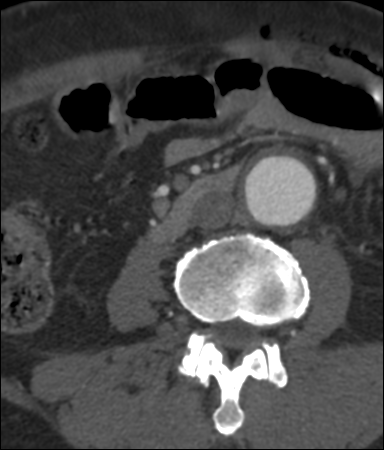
Transverse CT angiography image through the abdomen.
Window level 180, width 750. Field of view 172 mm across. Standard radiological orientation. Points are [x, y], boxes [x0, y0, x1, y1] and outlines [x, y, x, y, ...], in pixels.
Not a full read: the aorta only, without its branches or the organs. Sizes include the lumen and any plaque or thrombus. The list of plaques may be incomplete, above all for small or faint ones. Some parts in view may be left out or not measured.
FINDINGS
Abdominal aorta outline [270, 149, 289, 149, 300, 153, 309, 160, 317, 173, 318, 197, 314, 209, 301, 222, 288, 227, 261, 224, 249, 215, 240, 197, 240, 179, 245, 166, 258, 153]: aneurysm, measuring 36 by 35 mm. Contrast-filled lumen: outline [272, 156, 292, 158, 300, 162, 314, 180, 314, 198, 311, 206, 295, 222, 266, 224, 255, 219, 248, 208, 246, 177, 259, 161], about 300 HU. Non-calcified wall material: outline [270, 149, 289, 149, 300, 153, 309, 160, 317, 176, 291, 156, 266, 156, 260, 159, 245, 177, 245, 199, 242, 199, 240, 179, 245, 166, 258, 153], on the anterior side.
Summary:
Aneurysm of the abdominal aorta. Non-calcified plaque or thrombus.